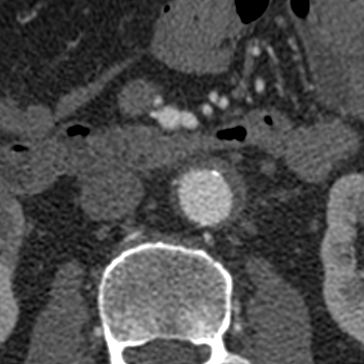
Transverse CT angiogram image through the abdomen.
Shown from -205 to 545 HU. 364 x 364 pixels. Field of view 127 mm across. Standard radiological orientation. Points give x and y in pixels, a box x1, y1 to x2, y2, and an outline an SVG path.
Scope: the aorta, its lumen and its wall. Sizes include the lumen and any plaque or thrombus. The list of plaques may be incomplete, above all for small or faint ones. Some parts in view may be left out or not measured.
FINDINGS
Abdominal aorta x1=176 y1=159 x2=244 y2=227: dissection, with two lumens, measuring 24 by 24 mm. True lumen: outline M191 171H211L227 185L231 205L229 213L218 222L205 225L202 220L190 218L183 209L180 180Z. False lumen: (x=233, y=180), along the left anterior wall, about 50 HU. Wall calcification: (x=215, y=173), along the anterior wall.
IMPRESSION
Dissection of the abdominal aorta. Aortic wall calcification.